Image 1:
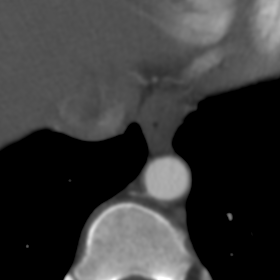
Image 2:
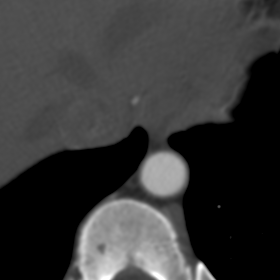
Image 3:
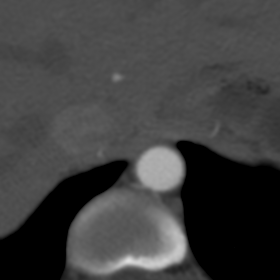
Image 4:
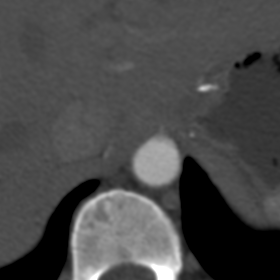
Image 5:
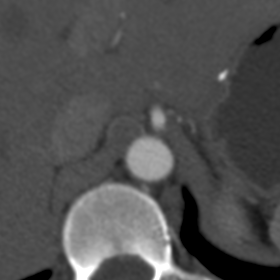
Consecutive axial CT angiography images running from head to feet.
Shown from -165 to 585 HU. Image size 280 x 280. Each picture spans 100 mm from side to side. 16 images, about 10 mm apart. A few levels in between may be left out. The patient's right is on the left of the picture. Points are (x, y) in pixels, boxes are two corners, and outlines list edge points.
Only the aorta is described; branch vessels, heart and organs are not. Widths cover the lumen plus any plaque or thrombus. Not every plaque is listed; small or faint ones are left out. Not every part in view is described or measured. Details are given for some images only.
Image 5. Aorta (127, 136)-(171, 180): normal, 17 x 15 mm.
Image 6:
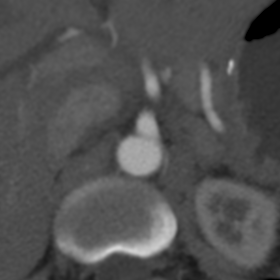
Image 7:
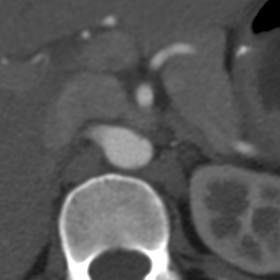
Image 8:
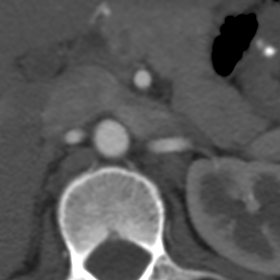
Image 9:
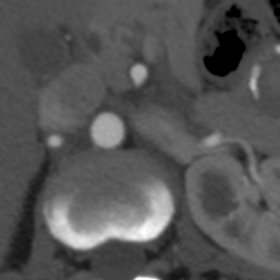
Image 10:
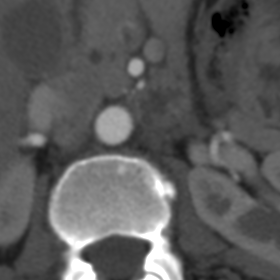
Image 7. Abdominal aorta (95, 125)-(150, 167): normal, short axis about 13 mm (oblique cut).
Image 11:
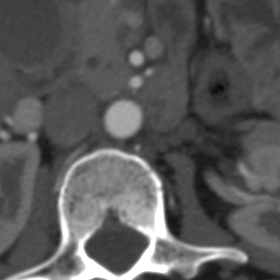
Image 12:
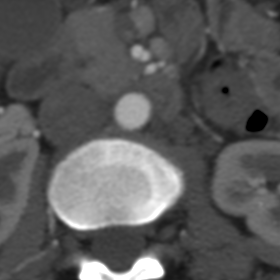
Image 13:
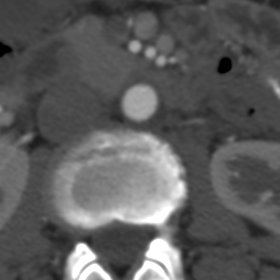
Image 11. Abdominal aorta (104, 101)-(141, 137): normal, diameter about 13 mm.
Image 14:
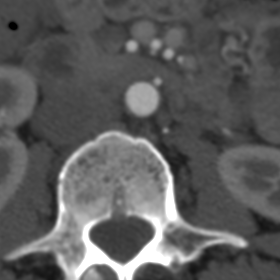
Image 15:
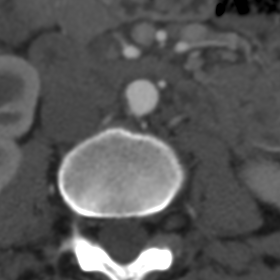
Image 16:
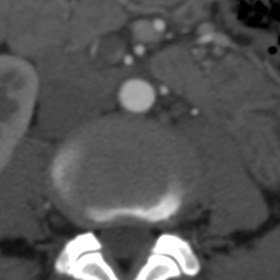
Image 15. Abdominal aorta (127, 80)-(158, 115): normal, 13 x 11 mm.
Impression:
Normal aorta on these images.